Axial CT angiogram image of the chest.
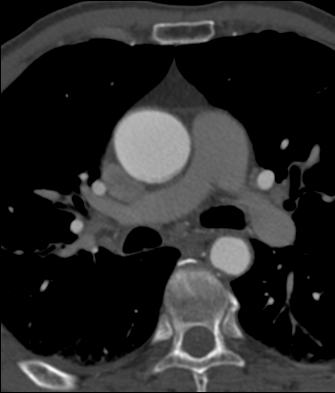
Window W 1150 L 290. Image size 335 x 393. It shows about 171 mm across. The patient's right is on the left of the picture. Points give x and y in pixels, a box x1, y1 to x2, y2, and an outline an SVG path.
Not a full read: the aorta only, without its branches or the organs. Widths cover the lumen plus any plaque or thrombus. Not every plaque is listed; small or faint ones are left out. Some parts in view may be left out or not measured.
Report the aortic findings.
Ascending aorta: outline M141 109L159 110L172 115L185 127L189 135L190 150L186 162L168 180L162 182L137 180L124 170L115 153L114 132L119 122L127 114Z
- finding: borderline calibre; not dissected or narrowed
- size: diameter about 39 mm
Descending aorta: outline M223 236L240 237L251 250V262L238 275L220 274L211 265V246Z
- finding: no aneurysm, dissection or stenosis
- size: measuring 22 by 20 mm